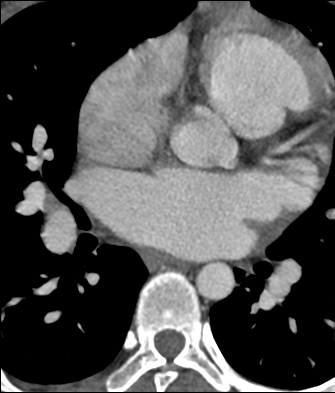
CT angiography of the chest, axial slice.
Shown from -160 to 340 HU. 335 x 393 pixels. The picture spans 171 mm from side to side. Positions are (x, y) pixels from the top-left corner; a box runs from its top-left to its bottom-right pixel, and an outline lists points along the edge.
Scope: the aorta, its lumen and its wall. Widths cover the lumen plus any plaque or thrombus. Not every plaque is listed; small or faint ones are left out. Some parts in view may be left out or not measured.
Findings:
Proximal ascending aorta (172, 122)-(236, 165): normal, about 22 mm wide, cut at a slant. Contrast-filled lumen: about 180 HU.
Descending aorta (198, 263)-(232, 298): normal, diameter about 18 mm. Contrast-filled lumen: near 200 HU.
Impression:
Normal aorta here.